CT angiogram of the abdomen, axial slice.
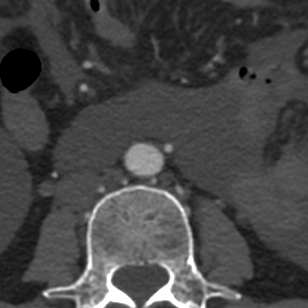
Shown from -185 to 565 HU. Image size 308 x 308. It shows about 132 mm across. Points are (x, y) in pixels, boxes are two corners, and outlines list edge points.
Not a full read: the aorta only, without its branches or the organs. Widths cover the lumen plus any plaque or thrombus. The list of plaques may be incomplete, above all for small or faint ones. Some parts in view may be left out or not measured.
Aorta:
Abdominal aorta (126, 144)-(161, 174): normal, measuring 16 by 13 mm.
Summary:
Normal aorta here.